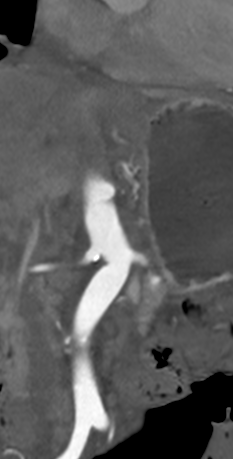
CT angiogram of the abdomen, coronal view.
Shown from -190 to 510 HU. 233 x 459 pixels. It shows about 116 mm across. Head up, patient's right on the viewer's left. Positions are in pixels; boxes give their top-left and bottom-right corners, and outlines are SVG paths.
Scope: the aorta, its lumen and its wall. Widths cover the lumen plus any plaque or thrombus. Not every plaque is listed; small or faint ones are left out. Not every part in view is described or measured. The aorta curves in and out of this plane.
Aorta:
Abdominal aorta outline M93 182H105L112 187L113 193L106 202L113 207L133 258L117 293L89 330L78 333L76 317L80 303L94 277L109 262L100 254L96 260H89L87 255L93 245L86 220L89 189Z: not aneurysmal, dissected or narrowed, greatest width here about 15 mm. Wall calcification: (x=96, y=257).
Abdominal aorta outline M79 364H86L89 369L100 406L105 414V425H76L75 384Z: no aneurysm, dissection or stenosis, greatest width here about 13 mm.
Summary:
No aneurysm, dissection or stenosis here. Atherosclerosis, with calcified plaque.